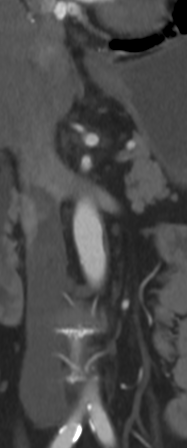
Coronal CT angiogram reformat of the abdominal aorta.
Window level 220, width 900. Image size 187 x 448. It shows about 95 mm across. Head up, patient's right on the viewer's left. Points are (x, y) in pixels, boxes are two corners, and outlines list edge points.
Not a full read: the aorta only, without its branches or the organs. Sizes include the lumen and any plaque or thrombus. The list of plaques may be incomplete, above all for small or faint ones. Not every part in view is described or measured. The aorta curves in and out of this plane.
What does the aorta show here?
Abdominal aorta: outline (81, 203) (89, 203) (98, 220) (100, 230) (104, 231) (107, 236) (108, 243) (105, 245) (110, 257) (104, 261) (99, 278) (92, 278) (83, 267) (76, 242) (74, 224)
- finding: not aneurysmal, dissected or narrowed
- size: up to about 14 mm wide on this picture
- non-calcified wall material: outline (102, 231) (107, 236) (108, 242) (105, 246) (110, 254) (108, 259) (105, 258) (103, 252), near 60 HU